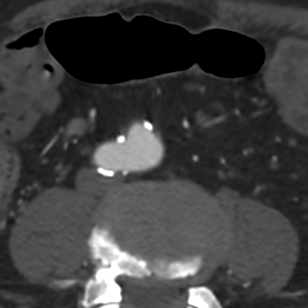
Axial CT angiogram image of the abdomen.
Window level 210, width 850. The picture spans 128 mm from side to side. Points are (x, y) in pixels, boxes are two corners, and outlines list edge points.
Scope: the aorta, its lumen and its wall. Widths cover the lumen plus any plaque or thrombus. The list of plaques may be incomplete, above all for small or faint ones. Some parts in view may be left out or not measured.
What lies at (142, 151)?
Lumen of the abdominal aorta.
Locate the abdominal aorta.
(97, 122)-(163, 176).
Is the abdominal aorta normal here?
Single lumen, without aneurysm or stenosis.
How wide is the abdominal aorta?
Short axis about 19 mm (oblique cut).
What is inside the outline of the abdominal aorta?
Lumen: near 360 HU. Calcified plaque: (109, 173), on the right posterior side; (121, 139), on the right anterior side.